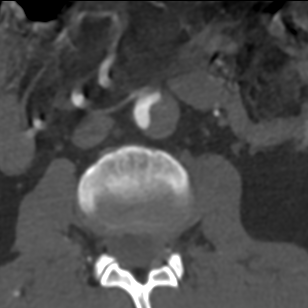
CT angiography of the abdomen, axial slice.
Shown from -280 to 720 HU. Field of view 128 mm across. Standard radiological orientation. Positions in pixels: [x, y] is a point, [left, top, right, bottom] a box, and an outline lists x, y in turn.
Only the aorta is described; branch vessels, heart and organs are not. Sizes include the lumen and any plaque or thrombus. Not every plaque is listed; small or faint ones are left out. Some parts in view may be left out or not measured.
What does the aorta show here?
Abdominal aorta [134, 92, 178, 135]: dissection, measuring 19 by 18 mm. True lumen: outline [156, 92, 159, 99, 149, 107, 148, 120, 140, 127, 134, 118, 134, 107, 143, 95], along the right anterior wall. False lumen: [164, 116], on the left posterior side, near 70 HU.